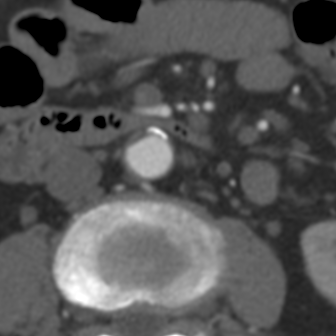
Axial CT angiography image of the abdomen.
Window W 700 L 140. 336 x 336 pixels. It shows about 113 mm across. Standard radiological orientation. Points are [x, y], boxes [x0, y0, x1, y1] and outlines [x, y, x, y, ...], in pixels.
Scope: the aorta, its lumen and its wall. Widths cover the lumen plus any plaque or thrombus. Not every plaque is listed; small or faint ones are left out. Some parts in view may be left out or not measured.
Findings:
Abdominal aorta [120, 127, 177, 181]: single lumen, without aneurysm or stenosis, about 19 mm across.
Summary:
No aneurysm, dissection or stenosis here.